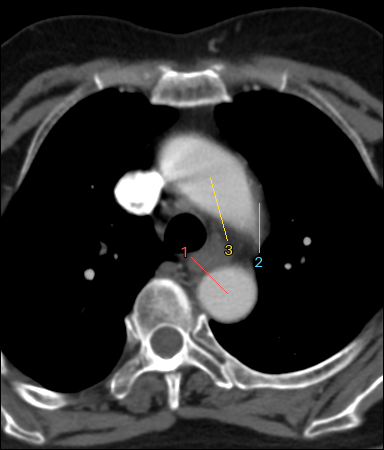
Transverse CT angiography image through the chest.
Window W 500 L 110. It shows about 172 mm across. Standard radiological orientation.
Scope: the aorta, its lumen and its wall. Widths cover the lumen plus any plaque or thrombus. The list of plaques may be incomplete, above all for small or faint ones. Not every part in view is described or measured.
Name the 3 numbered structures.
1. Contrast-filled lumen of the descending thoracic aorta.
2. Non-calcified wall material in the ascending aorta.
3. Contrast-filled lumen of the ascending aorta.
No aneurysm, dissection or stenosis here. Non-calcified plaque or thrombus.